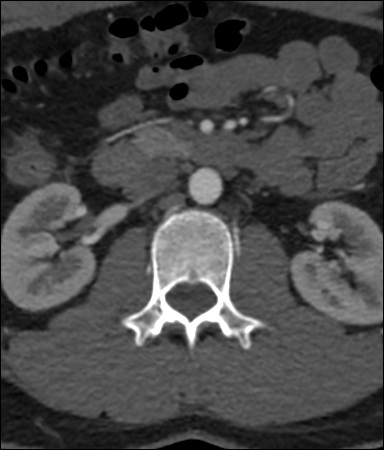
Axial CT angiogram image of the abdomen.
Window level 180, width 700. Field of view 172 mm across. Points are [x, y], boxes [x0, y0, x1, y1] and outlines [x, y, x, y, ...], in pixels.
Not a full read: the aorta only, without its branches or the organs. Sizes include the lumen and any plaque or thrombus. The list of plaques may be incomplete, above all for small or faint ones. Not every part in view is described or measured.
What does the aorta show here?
Abdominal aorta: [191, 170, 219, 203]
- finding: normal
- size: measuring 16 by 13 mm
- contrast-filled lumen: about 290 HU